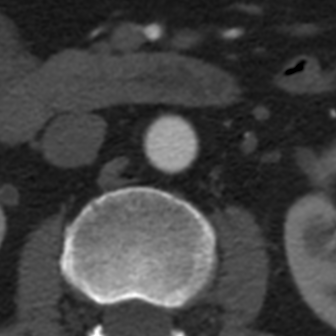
CT angiogram of the abdomen, axial slice.
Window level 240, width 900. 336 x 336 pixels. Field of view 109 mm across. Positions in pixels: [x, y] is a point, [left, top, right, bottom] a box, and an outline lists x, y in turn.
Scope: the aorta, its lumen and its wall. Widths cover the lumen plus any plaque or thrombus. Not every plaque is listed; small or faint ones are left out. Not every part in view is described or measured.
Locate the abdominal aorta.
Outline [162, 117, 177, 117, 194, 132, 194, 157, 183, 168, 158, 168, 147, 155, 147, 134].
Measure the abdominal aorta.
18 x 16 mm.
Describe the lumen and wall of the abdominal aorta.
Contrast-filled lumen: about 360 HU.
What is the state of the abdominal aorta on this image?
Single lumen, without aneurysm or stenosis.